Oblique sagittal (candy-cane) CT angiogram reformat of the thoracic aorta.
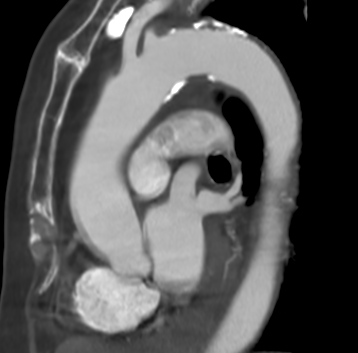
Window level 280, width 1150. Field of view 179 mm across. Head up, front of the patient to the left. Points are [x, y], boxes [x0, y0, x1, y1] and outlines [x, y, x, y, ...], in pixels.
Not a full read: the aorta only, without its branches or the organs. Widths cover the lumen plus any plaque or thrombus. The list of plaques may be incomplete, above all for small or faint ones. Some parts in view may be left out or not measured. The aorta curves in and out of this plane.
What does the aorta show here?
[{"segment": "aorta from the ascending part to the diaphragm", "location": "[70, 21, 303, 352]", "finding": "not aneurysmal, dissected or narrowed", "size": "greatest width here about 29 mm", "non-calcified plaque or thrombus": "[253, 342]; [275, 59]", "wall calcification": "[173, 31]; [176, 88]; [196, 25]; [211, 77]; [235, 30]"}]